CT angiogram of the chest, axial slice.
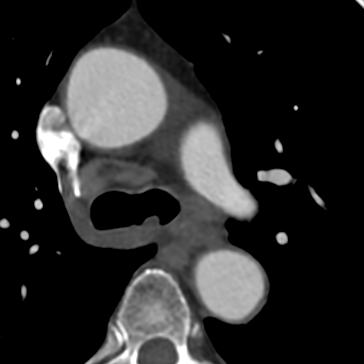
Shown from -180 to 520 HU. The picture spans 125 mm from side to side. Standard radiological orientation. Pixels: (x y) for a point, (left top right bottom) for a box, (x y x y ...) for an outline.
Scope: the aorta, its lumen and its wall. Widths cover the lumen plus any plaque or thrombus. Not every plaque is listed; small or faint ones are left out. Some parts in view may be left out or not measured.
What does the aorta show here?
Ascending aorta: (68 49 164 145)
- finding: not aneurysmal, dissected or narrowed
- size: measuring 34 by 33 mm
- contrast-filled lumen: near 310 HU
Descending thoracic aorta: (197 252 262 319)
- finding: no aneurysm, dissection or stenosis
- size: about 23 mm across